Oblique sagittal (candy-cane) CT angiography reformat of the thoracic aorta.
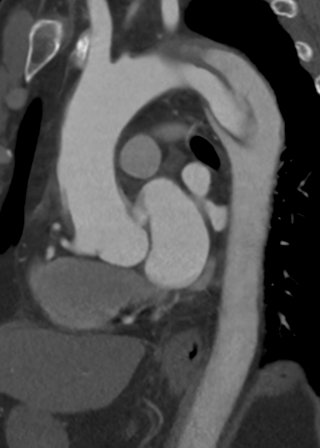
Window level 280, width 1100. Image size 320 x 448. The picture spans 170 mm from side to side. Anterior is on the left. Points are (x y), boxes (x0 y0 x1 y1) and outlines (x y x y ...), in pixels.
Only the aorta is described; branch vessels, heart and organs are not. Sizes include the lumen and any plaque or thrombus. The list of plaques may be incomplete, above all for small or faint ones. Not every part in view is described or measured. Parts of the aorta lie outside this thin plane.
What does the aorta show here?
Aorta from the arch to the diaphragm: outline (186 37 221 44 246 59 274 98 281 124 279 151 271 178 274 182 269 189 271 207 259 253 253 355 214 447 179 447 179 443 218 339 232 223 232 164 206 113 209 103 193 87 179 84 179 67)
- finding: dissected, with a true and a false lumen
- size: up to about 35 mm wide on this picture
- true lumen: outline (183 65 190 70 195 67 208 70 218 78 220 87 224 92 232 90 239 92 242 99 248 98 247 134 244 132 240 137 228 128 227 112 223 126 213 115 209 103 196 89 183 84 180 86 179 67), near 400 HU
- false lumen: (191 66); (250 198)
- non-calcified plaque or thrombus: (193 50)